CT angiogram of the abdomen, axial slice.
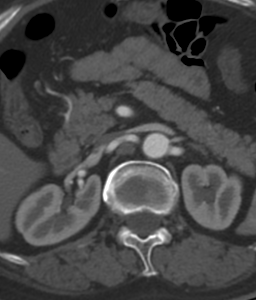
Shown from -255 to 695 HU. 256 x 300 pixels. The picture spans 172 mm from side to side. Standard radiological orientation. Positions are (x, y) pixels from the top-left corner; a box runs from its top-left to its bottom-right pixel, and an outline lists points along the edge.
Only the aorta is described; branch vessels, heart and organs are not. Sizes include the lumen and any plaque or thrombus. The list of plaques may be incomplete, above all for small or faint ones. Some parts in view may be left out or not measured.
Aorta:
Abdominal aorta (144, 134)-(167, 156): not aneurysmal, dissected or narrowed, diameter about 16 mm. Lumen: about 390 HU.
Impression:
No aneurysm, dissection or stenosis here.